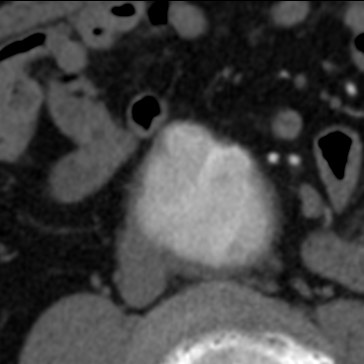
Axial CT angiography image of the abdomen.
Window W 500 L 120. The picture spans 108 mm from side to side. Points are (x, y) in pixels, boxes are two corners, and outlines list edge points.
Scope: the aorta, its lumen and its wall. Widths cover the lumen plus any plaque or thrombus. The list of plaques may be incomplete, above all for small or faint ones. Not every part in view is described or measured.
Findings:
Abdominal aorta outline (171, 125) (195, 125) (217, 143) (237, 147) (274, 186) (279, 200) (279, 227) (274, 241) (267, 253) (242, 273) (228, 278) (201, 278) (187, 273) (144, 230) (137, 202) (144, 193) (148, 164) (160, 150) (164, 132): aneurysmal, 46 x 38 mm. Non-calcified wall material: (210, 271), on the left posterior side, about 40 HU.
Summary:
Aneurysm of the abdominal aorta. Non-calcified plaque or thrombus.